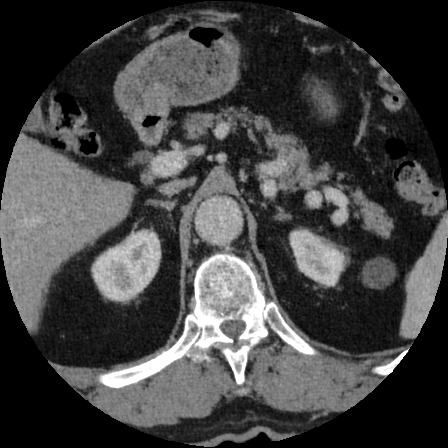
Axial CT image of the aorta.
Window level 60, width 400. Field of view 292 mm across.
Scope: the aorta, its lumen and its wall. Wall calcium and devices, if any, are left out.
Conclusion:
Contrast-enhanced, venous phase. The aortic blood measures about 120 HU. No significant aortic disease.